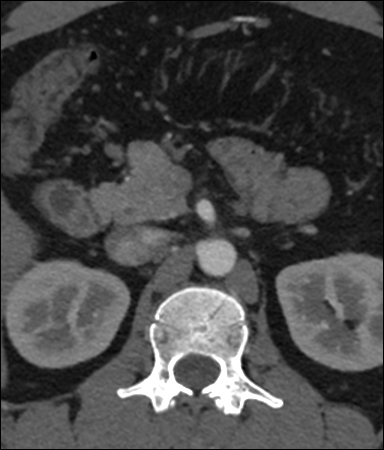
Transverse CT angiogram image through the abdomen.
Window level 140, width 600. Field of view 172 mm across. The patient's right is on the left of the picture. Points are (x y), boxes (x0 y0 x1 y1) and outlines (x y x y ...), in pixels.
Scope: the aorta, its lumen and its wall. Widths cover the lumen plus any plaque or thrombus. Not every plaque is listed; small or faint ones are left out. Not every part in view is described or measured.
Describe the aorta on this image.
Abdominal aorta (198 242 233 273): unremarkable, measuring 17 by 14 mm. Lumen: about 240 HU.